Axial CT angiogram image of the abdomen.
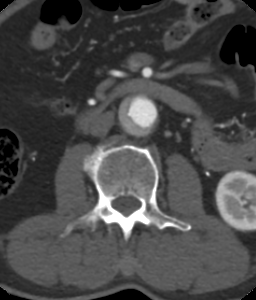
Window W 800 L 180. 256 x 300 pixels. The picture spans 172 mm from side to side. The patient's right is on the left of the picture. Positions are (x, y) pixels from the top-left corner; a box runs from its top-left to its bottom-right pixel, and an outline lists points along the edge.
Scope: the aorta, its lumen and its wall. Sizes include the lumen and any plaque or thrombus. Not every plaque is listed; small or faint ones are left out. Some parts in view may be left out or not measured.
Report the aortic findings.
Abdominal aorta (120, 96)-(159, 137): dissection, diameter about 28 mm. True lumen: outline (137, 96) (150, 100) (155, 107) (156, 117) (149, 127) (141, 128) (137, 125) (136, 128) (134, 128) (127, 120) (130, 117) (127, 116) (125, 119) (123, 116) (124, 113) (133, 110) (136, 111) (140, 107) (139, 103) (131, 101), near 450 HU. False lumen: outline (122, 105) (123, 118) (134, 129) (143, 134) (149, 134) (149, 136) (137, 137) (125, 129) (120, 120) (120, 109), along the right posterior wall, about 200 HU. Non-calcified plaque or thrombus: outline (158, 115) (159, 124) (150, 133) (149, 128), on the left posterior side, about 70 HU.